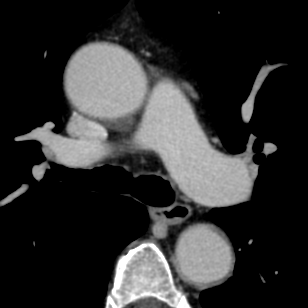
CT of the chest, axial slice.
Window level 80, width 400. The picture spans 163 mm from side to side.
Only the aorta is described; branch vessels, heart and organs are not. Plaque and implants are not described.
Aortic parts shown: ascending aorta and descending aorta.
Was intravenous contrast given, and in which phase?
Venous phase. The aortic blood measures about 150 HU.
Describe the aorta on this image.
No significant aortic disease.